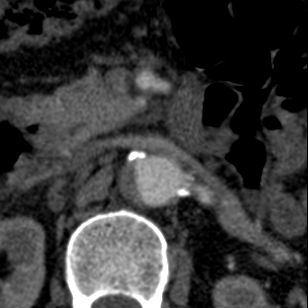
Axial CT angiogram image of the aorta.
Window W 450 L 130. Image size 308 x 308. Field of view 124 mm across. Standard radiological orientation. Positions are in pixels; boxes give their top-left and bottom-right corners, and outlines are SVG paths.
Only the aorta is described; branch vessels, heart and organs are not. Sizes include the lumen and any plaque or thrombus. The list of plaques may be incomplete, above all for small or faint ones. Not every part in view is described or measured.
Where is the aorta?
x1=122 y1=151 x2=192 y2=204.
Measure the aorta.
28 x 21 mm.
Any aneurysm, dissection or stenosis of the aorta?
Dissected, with a true and a false lumen.
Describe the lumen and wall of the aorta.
True lumen: outline M152 156L164 157L185 176L184 182L176 187V194L164 203H146L138 188L136 160Z. False lumen: (x=129, y=180), on the right side, about 50 HU. Calcified plaque: (x=133, y=155), along the right anterior wall.